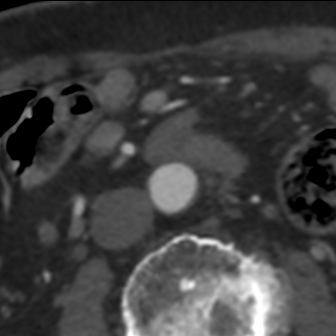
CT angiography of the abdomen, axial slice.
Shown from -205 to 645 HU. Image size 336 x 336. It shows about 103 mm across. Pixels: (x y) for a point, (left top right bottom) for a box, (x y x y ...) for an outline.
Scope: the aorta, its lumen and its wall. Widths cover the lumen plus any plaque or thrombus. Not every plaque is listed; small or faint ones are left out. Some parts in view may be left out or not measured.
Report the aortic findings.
Abdominal aorta: (149 164 195 211)
- finding: not aneurysmal, dissected or narrowed
- size: diameter about 15 mm